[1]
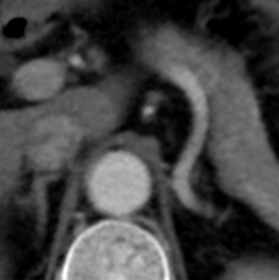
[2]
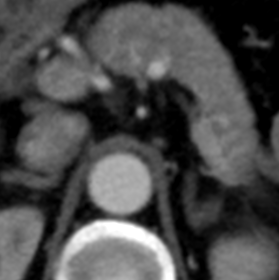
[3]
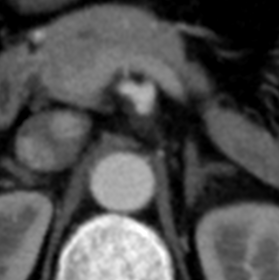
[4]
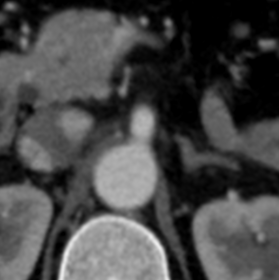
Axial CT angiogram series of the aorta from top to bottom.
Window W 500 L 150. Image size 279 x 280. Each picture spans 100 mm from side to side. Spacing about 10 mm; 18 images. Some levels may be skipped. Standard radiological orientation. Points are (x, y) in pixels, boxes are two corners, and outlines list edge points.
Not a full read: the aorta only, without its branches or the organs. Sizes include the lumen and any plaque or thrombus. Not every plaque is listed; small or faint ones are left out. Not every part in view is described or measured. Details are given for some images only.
Image 1. Aorta (92, 155)-(147, 214): unremarkable, measuring 21 by 20 mm.
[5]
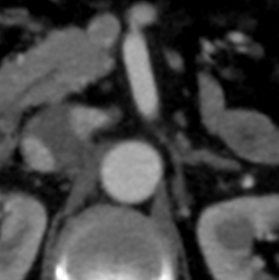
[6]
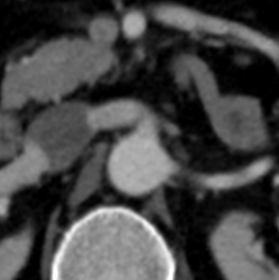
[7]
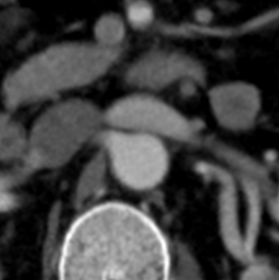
Image 6. Aorta (111, 133)-(168, 190): normal, diameter about 20 mm.
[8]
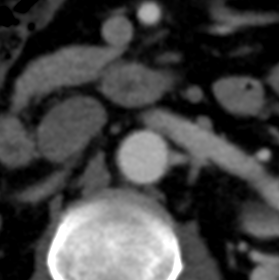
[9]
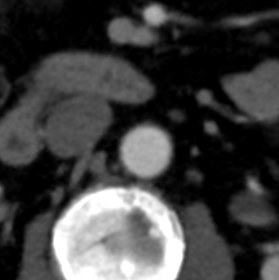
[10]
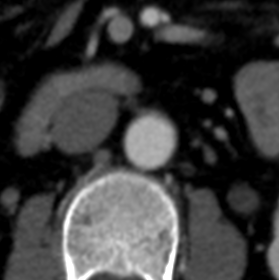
Image 8. Abdominal aorta (122, 133)-(164, 180): unremarkable, measuring 18 by 15 mm.
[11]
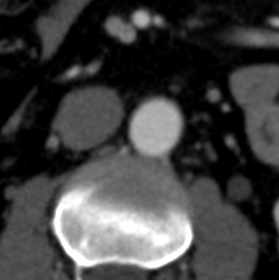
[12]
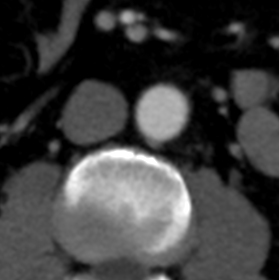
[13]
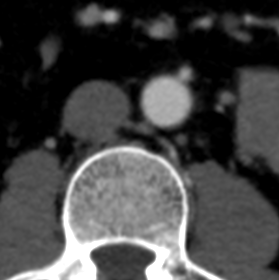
Image 11. Abdominal aorta (133, 103)-(177, 154): unremarkable, 19 x 16 mm.
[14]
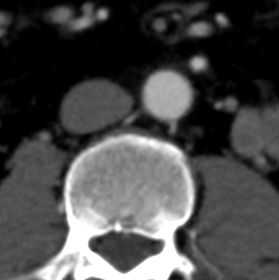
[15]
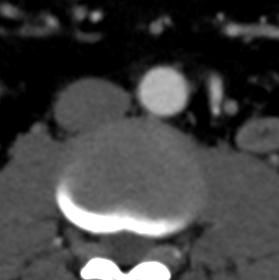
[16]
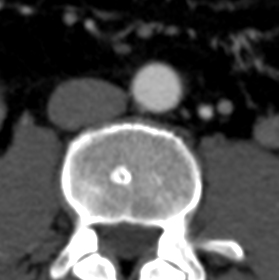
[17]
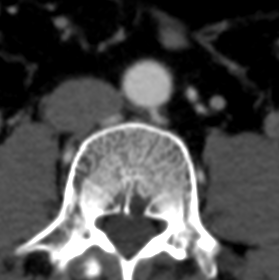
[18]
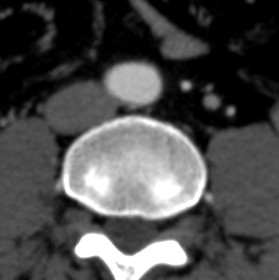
Image 14. Abdominal aorta (146, 74)-(186, 117): normal, measuring 16 by 15 mm.
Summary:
Normal aorta on these images.